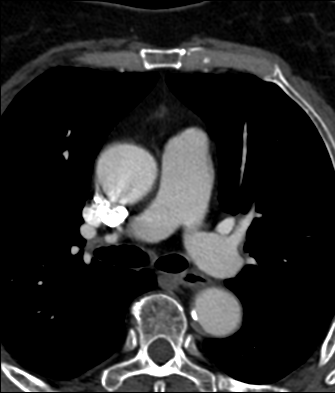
Transverse CT angiography image through the chest.
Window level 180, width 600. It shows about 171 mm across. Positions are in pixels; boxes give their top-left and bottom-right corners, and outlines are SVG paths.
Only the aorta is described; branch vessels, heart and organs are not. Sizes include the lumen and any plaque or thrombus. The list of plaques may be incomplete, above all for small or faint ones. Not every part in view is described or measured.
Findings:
Ascending aorta x1=97 y1=144 x2=156 y2=202: no aneurysm, dissection or stenosis, about 31 mm across. Patent lumen: about 300 HU.
Descending aorta x1=191 y1=288 x2=240 y2=336: single lumen, without aneurysm or stenosis, diameter about 25 mm. Non-calcified wall material: (x=199, y=327), on the right posterior side, about 70 HU. Wall calcification: (x=194, y=316), along the right wall.
IMPRESSION
No aneurysm, dissection or stenosis here. Atherosclerosis, with calcified and non-calcified wall material.